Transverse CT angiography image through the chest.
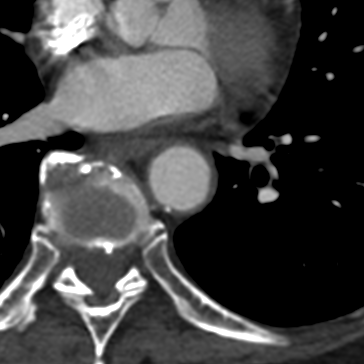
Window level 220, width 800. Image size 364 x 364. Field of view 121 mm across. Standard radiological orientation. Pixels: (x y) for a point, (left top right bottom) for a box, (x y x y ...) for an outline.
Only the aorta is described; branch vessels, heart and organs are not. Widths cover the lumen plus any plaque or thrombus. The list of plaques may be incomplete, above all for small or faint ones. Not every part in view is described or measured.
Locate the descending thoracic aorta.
(145 143 215 212).
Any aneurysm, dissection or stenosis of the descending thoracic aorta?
No aneurysm, dissection or stenosis.
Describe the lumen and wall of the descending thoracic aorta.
Contrast-filled lumen: (179 178), about 330 HU.
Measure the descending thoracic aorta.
24 x 23 mm.